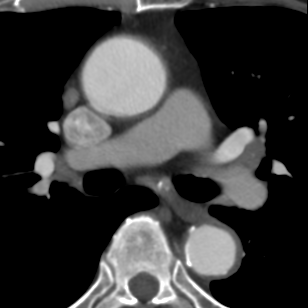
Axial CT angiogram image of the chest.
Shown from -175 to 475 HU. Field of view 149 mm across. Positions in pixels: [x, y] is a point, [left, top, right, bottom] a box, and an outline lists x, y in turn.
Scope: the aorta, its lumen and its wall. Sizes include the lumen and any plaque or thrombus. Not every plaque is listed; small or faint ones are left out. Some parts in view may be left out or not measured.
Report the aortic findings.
Ascending aorta: [84, 38, 165, 114]
- finding: borderline in width, below aneurysm size; no dissection or stenosis
- size: diameter about 38 mm
Descending aorta: [182, 220, 241, 279]
- finding: not aneurysmal, dissected or narrowed
- size: about 29 mm across
- patent lumen: [211, 250]
- non-calcified plaque or thrombus: [227, 229], on the left anterior side, about 60 HU
- wall calcification: [189, 263], on the right side